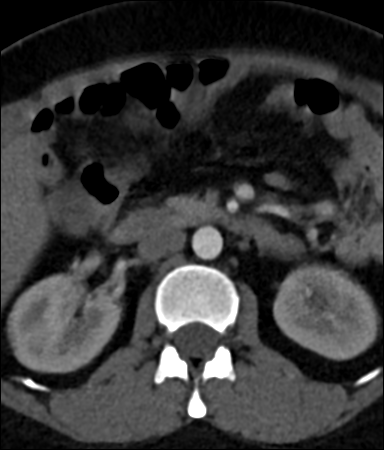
CT angiography of the abdomen, axial slice.
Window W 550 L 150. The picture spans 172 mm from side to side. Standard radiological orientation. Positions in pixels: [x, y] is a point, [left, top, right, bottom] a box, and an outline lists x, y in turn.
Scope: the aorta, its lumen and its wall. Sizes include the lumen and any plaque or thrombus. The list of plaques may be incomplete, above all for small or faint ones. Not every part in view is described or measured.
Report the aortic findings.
Abdominal aorta: outline [200, 228, 213, 228, 221, 237, 221, 249, 212, 258, 202, 258, 194, 250, 194, 235]
- finding: unremarkable
- size: diameter about 13 mm